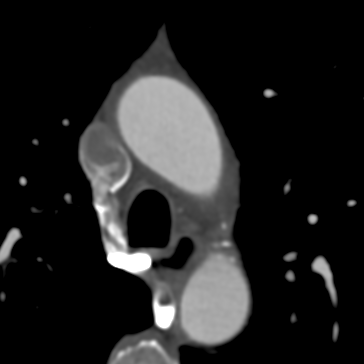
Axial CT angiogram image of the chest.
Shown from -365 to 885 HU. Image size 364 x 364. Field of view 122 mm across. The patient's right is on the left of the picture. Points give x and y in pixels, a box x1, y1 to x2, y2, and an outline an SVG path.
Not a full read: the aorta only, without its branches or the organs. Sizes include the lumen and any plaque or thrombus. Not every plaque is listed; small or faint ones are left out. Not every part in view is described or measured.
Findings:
Ascending aorta x1=118 y1=76 x2=221 y2=195: no aneurysm, dissection or stenosis, about 28 mm wide, cut at a slant.
Descending thoracic aorta x1=180 y1=246 x2=247 y2=343: no aneurysm, dissection or stenosis, about 22 mm wide, cut at a slant.
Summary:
No aneurysm, dissection or stenosis here.